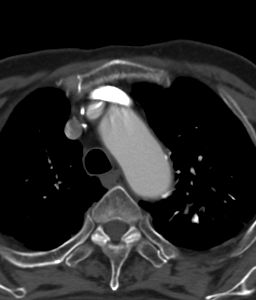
Transverse CT angiogram image through the upper chest.
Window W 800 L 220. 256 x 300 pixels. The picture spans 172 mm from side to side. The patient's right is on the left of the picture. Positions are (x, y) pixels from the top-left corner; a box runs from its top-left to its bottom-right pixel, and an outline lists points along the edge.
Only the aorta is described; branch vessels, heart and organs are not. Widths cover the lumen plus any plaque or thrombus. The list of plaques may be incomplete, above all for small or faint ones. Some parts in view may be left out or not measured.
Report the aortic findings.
Aortic arch outline (99, 105) (103, 105) (107, 108) (123, 107) (129, 109) (142, 123) (160, 150) (168, 156) (168, 163) (173, 173) (173, 180) (171, 189) (164, 198) (147, 200) (132, 187) (122, 166) (105, 143) (101, 130) (101, 121) (96, 115) (96, 109): not aneurysmal, dissected or narrowed, cut lengthwise, about 30 mm wide. Contrast-filled lumen: about 320 HU. Wall calcification: (164, 195); (165, 157).